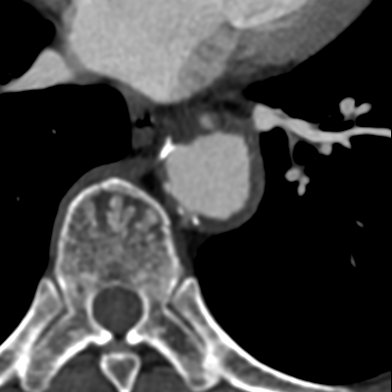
Axial CT angiogram image of the chest.
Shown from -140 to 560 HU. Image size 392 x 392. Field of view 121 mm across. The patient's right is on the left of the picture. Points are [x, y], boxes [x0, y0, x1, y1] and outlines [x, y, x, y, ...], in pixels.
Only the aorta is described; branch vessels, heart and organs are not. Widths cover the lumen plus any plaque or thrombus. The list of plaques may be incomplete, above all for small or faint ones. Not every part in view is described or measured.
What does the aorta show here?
[{"segment": "descending aorta", "location": "[159, 114, 262, 231]", "finding": "wider than usual", "size": "short axis about 32 mm (oblique cut)", "contrast-filled lumen": "outline [213, 134, 242, 138, 247, 153, 247, 195, 243, 204, 224, 218, 195, 209, 188, 211, 172, 193, 166, 163, 182, 147]", "non-calcified wall material": "outline [207, 114, 234, 116, 255, 136, 247, 143, 243, 137, 223, 133, 198, 137, 188, 146, 174, 141, 172, 134, 194, 118, 207, 125], on the anterior side; outline [251, 164, 260, 167, 262, 177, 254, 210, 232, 228, 222, 231, 206, 228, 199, 213, 224, 219, 244, 204], along the left posterior wall", "wall calcification": "[164, 152], along the right anterior wall"}]